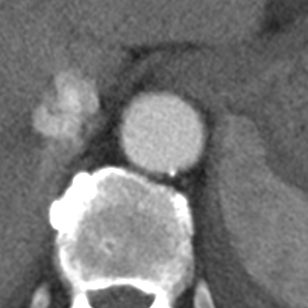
Axial CT angiogram image of the aorta.
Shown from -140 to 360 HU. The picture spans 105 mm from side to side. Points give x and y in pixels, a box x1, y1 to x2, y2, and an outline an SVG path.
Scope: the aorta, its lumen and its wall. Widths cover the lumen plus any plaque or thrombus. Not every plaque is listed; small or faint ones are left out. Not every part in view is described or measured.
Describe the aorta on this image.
Aorta: x1=119 y1=90 x2=207 y2=178
- finding: no aneurysm, dissection or stenosis
- size: diameter about 30 mm
- patent lumen: about 220 HU
- calcified plaque: (x=172, y=172), along the posterior wall